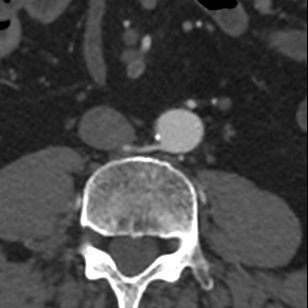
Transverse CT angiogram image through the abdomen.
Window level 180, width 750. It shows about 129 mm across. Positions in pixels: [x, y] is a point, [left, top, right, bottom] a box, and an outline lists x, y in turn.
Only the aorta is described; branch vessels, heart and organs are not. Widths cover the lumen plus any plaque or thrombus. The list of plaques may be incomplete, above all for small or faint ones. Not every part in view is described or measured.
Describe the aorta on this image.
Abdominal aorta: [157, 111, 201, 150]
- finding: single lumen, without aneurysm or stenosis
- size: diameter about 18 mm
- patent lumen: about 290 HU
- calcified plaque: [157, 137], on the right side